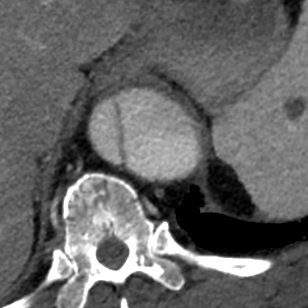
CT angiogram of the chest, axial slice.
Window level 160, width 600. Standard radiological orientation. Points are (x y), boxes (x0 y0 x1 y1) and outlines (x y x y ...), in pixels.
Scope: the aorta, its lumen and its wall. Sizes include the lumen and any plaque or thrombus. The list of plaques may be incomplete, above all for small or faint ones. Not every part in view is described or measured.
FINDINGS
Descending aorta (89 87 202 179): dissection. True lumen: outline (120 91 125 91 127 97 123 143 125 149 121 157 123 161 113 163 94 148 89 134 89 122 93 109 101 101), on the right side, about 220 HU. False lumen: outline (132 87 156 89 157 93 164 94 168 102 176 102 192 120 192 128 196 129 200 137 202 155 192 171 184 177 157 179 134 173 126 167 126 89), on the left side, near 250 HU.
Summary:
Dissection of the descending aorta.